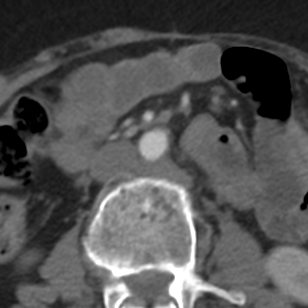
Axial CT angiography image of the abdomen.
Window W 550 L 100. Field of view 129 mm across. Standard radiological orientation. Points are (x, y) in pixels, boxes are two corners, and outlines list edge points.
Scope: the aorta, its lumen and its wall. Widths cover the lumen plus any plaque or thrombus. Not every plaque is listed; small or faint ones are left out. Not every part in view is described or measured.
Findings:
Abdominal aorta outline (152, 132) (162, 133) (165, 137) (165, 148) (155, 158) (146, 158) (141, 151) (141, 141) (147, 133): not aneurysmal, dissected or narrowed, measuring 12 by 10 mm.
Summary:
No aneurysm, dissection or stenosis here.